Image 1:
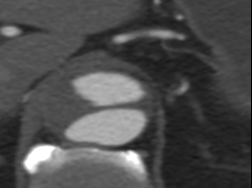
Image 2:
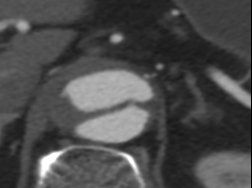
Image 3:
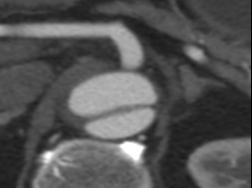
CT angiography of the aorta, axial stack going downward.
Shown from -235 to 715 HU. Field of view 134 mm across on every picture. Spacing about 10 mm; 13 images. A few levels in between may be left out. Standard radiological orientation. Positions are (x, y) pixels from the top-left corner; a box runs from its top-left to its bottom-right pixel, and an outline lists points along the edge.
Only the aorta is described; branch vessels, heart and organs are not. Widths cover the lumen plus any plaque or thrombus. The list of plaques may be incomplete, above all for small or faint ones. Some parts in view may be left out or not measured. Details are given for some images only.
Image 1. Aorta (40, 64)-(147, 144): dissection, measuring 58 by 43 mm. True lumen: (113, 126), on the left posterior side. False lumen: (106, 88), on the left anterior side, near 400 HU. Non-calcified plaque or thrombus: (60, 104), along the right wall; (141, 105), on the left side.
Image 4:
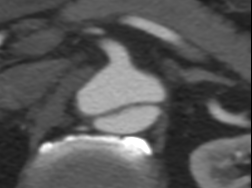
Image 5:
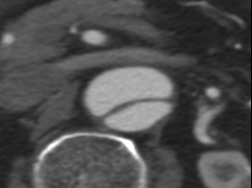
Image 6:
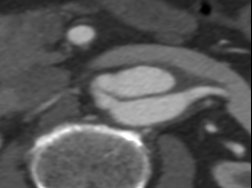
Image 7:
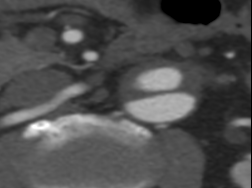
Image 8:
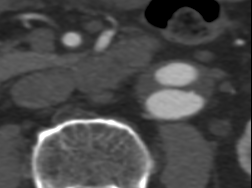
Image 5. Abdominal aorta (85, 67)-(171, 130): dissection, 46 x 34 mm. True lumen: (138, 116), on the left posterior side. False lumen: (122, 86), on the anterior side, about 400 HU.
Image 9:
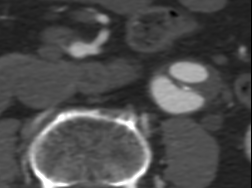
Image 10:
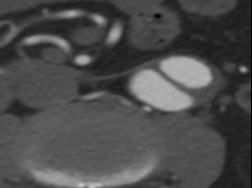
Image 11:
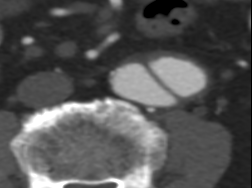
Image 9. Abdominal aorta (151, 54)-(216, 112): dissection, measuring 36 by 29 mm. True lumen: (178, 99), on the right posterior side. False lumen: (190, 72), on the anterior side, about 410 HU. Non-calcified plaque or thrombus: (206, 88), on the left side.
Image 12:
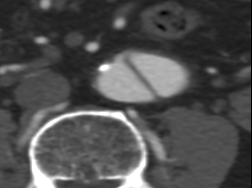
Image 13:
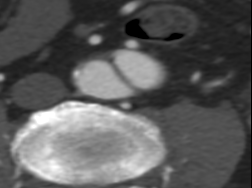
Image 12. Abdominal aorta (96, 53)-(186, 101): dissection, seen along its length, about 26 mm in width. True lumen: (120, 83). False lumen: (122, 56); (165, 76). Calcified plaque: (104, 67).
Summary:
Dissection of the aorta, seen from images 1 to 13, widest on image 2 (short axis about 44 mm). Aortic wall calcification.